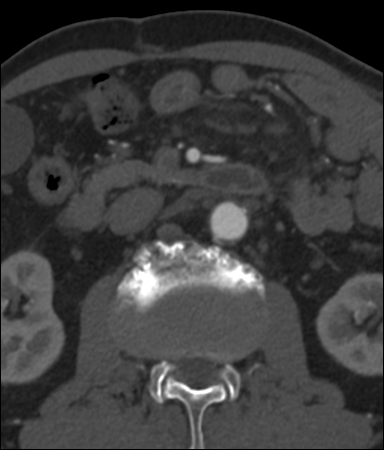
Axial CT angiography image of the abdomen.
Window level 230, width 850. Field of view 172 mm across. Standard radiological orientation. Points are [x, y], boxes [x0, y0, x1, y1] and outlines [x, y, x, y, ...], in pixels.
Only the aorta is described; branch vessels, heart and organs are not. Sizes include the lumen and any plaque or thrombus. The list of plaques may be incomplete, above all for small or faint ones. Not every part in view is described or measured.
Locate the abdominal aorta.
[212, 203, 246, 239].
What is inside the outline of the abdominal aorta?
Patent lumen: about 350 HU.
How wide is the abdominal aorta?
17 x 16 mm.
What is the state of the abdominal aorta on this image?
No aneurysm, dissection or stenosis.